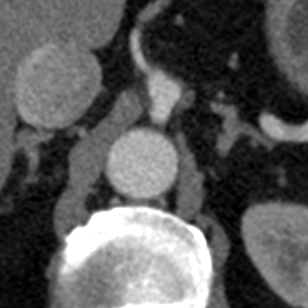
Axial CT angiogram image of the aorta.
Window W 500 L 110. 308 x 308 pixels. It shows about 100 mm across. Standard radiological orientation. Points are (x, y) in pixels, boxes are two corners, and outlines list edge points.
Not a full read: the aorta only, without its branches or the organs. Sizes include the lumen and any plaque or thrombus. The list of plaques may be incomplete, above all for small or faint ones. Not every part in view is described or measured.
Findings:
Aorta outline (130, 133) (159, 135) (172, 147) (176, 171) (157, 194) (132, 196) (113, 183) (109, 154) (113, 145): no aneurysm, dissection or stenosis, diameter about 21 mm.
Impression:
No aneurysm, dissection or stenosis here.